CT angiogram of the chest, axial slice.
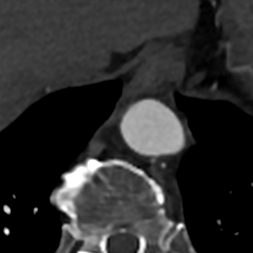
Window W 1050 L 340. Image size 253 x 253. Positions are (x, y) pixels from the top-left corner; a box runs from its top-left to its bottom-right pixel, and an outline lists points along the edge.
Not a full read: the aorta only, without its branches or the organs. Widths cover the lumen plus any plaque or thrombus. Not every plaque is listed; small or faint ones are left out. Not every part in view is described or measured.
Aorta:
Descending thoracic aorta outline (144, 100) (159, 102) (175, 116) (182, 130) (182, 144) (174, 152) (145, 154) (131, 147) (123, 135) (123, 117): single lumen, without aneurysm or stenosis.
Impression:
No aneurysm, dissection or stenosis here.